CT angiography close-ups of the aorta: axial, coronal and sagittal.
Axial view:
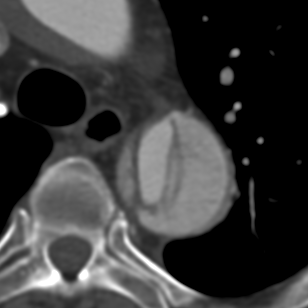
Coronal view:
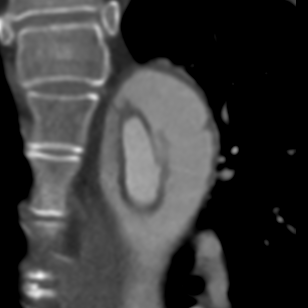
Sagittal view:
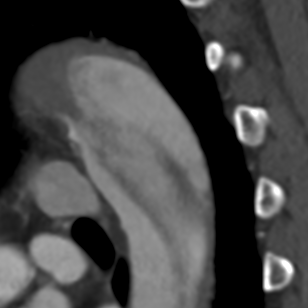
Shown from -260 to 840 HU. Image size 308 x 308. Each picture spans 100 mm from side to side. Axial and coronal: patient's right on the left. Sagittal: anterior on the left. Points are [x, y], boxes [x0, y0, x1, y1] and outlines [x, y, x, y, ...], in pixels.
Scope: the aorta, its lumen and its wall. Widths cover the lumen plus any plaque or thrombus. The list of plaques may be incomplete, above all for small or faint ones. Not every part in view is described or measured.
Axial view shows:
Descending thoracic aorta [119, 111, 228, 236]: dissected, with a true and a false lumen, 40 x 34 mm. True lumen: outline [169, 114, 174, 115, 176, 121, 172, 149, 176, 151, 177, 184, 164, 191, 161, 174, 160, 202, 154, 204, 149, 197, 141, 195, 138, 188, 138, 147, 142, 134], on the right anterior side, near 410 HU. False lumen: outline [176, 111, 200, 121, 218, 141, 226, 155, 228, 190, 219, 216, 209, 226, 199, 232, 169, 236, 147, 228, 138, 219, 138, 209, 149, 210, 153, 219, 155, 213, 161, 211, 161, 195, 168, 191, 176, 193, 179, 203], along the left posterior wall, near 330 HU.
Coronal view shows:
Aorta from the arch to the descending thoracic part [100, 66, 215, 307]: dissected, with a true and a false lumen, up to about 35 mm wide on this picture. True lumen: [144, 170]. False lumen: [183, 125], near 330 HU. Non-calcified wall material: [126, 112].
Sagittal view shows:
Aorta from the arch to the descending thoracic part outline [73, 40, 107, 43, 121, 56, 135, 59, 190, 127, 210, 183, 202, 263, 202, 273, 211, 279, 205, 292, 208, 307, 132, 307, 131, 252, 118, 213, 89, 176, 79, 143, 69, 136, 60, 113, 40, 110, 50, 48]: dissection, with two lumens, up to about 35 mm wide on this picture. True lumen: [138, 157]. False lumen: [111, 90]; [155, 273]. Non-calcified wall material: [57, 96]; [181, 186].
Summary:
Dissection of the aortic arch and descending thoracic aorta.